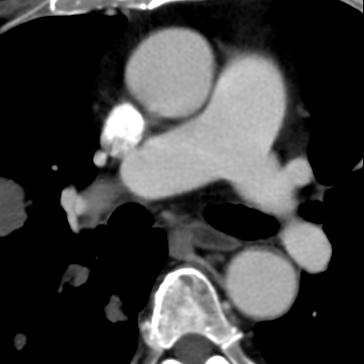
Transverse CT angiogram image through the chest.
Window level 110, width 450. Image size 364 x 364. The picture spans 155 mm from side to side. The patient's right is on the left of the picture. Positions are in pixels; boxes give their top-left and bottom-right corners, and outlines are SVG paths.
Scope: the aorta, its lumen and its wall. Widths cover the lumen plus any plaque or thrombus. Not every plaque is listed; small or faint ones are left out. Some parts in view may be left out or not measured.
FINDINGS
Ascending aorta x1=127 y1=30 x2=210 y2=115: slightly wide (borderline), with no dissection or stenosis, measuring 37 by 35 mm. Patent lumen: near 190 HU.
Descending thoracic aorta x1=227 y1=245 x2=294 y2=318: no aneurysm, dissection or stenosis, about 30 mm across. Non-calcified plaque or thrombus: outline M257 245H270L284 255L279 257L270 252L255 250Z, on the anterior side.
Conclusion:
Borderline calibre of the ascending aorta. Atherosclerosis, with non-calcified plaque or thrombus.